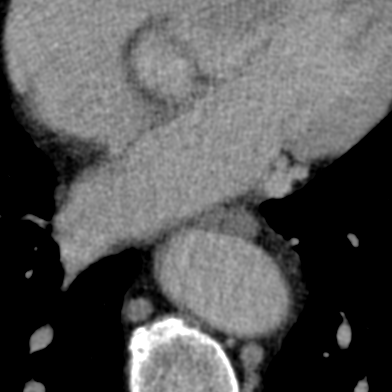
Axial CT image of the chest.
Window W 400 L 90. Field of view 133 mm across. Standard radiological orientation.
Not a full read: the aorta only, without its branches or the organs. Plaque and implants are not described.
In view: proximal ascending aorta and descending aorta.
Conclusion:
Venous phase. The aortic blood measures about 120 HU. No significant aortic disease.